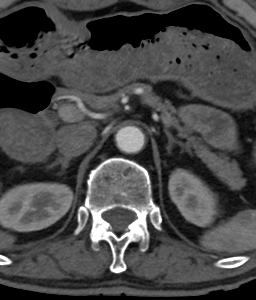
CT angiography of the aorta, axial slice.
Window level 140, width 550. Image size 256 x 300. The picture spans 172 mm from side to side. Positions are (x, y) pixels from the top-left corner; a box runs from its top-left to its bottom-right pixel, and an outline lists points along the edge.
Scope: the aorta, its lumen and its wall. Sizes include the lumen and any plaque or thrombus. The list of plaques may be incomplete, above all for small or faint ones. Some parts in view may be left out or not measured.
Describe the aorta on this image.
Aorta: outline (126, 127) (136, 128) (143, 136) (143, 142) (136, 150) (127, 151) (118, 144) (117, 134) (121, 129)
- finding: single lumen, without aneurysm or stenosis
- size: diameter about 18 mm